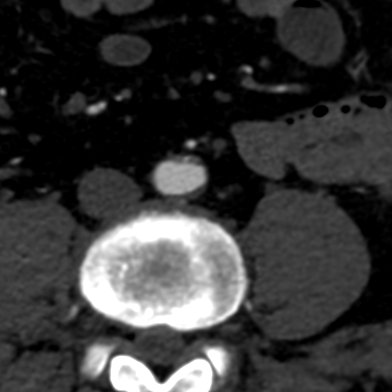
Axial CT angiography image of the abdomen.
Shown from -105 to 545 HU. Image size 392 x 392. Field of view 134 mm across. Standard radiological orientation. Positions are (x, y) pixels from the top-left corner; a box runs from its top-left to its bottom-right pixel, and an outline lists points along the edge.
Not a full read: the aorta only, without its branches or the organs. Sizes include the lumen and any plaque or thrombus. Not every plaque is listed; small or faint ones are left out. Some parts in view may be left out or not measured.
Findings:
Abdominal aorta (156, 155)-(204, 195): not aneurysmal, dissected or narrowed, about 14 mm wide, cut at a slant. Patent lumen: outline (162, 163) (199, 166) (204, 181) (190, 191) (164, 193) (156, 183) (156, 171), about 310 HU. Non-calcified plaque or thrombus: (178, 159), on the anterior side; (193, 160), on the left anterior side; (198, 191), on the left posterior side.
Impression:
No aneurysm, dissection or stenosis here. Atherosclerosis, with non-calcified plaque or thrombus.